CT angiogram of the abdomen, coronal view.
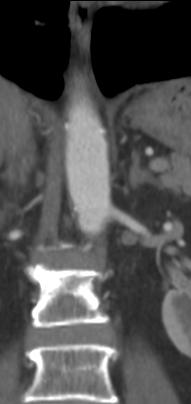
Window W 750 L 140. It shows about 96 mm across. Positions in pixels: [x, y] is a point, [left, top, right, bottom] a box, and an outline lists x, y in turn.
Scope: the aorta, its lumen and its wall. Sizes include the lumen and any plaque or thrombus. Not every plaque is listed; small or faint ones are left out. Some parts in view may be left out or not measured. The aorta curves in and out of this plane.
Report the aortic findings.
Abdominal aorta [63, 103, 111, 232]: not aneurysmal, dissected or narrowed, greatest width here about 20 mm.